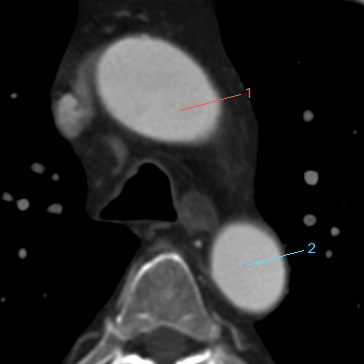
CT angiography of the chest, axial slice.
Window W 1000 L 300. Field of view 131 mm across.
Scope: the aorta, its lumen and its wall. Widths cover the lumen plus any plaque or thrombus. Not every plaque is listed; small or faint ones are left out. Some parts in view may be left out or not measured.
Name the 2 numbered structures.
1. Patent lumen of the ascending aorta.
2. Patent lumen of the descending aorta.
No dissection or stenosis here.